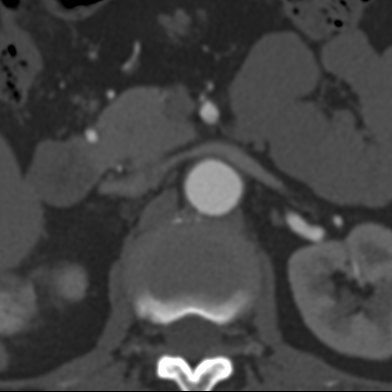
CT angiography of the aorta, axial slice.
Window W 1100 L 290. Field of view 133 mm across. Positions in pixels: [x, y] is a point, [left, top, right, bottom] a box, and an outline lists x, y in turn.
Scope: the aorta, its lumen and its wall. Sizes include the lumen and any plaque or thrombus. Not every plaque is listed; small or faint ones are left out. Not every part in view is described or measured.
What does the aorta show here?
Aorta outline [204, 160, 219, 160, 229, 166, 242, 183, 240, 196, 225, 213, 201, 213, 185, 193, 189, 173]: no aneurysm, dissection or stenosis, diameter about 19 mm.